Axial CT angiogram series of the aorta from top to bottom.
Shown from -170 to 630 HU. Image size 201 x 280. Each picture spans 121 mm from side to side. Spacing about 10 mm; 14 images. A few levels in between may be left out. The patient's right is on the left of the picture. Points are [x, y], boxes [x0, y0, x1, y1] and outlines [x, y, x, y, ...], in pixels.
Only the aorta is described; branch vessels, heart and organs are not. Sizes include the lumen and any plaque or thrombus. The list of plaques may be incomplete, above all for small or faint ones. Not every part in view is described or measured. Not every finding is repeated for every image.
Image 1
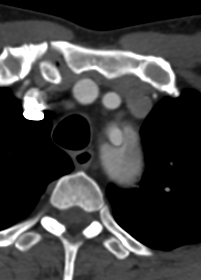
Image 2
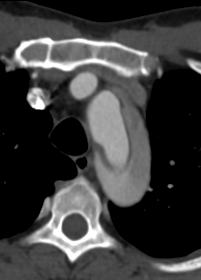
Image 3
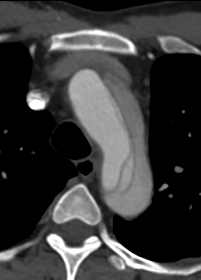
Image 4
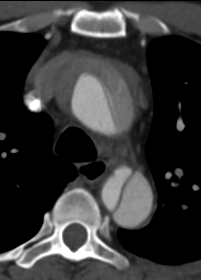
Image 1. Aortic arch outline [111, 127, 117, 127, 124, 133, 133, 132, 139, 138, 140, 165, 126, 181, 119, 181, 112, 177, 104, 166, 101, 157, 101, 148, 109, 139, 109, 129]: dissection, with two lumens, short axis about 24 mm (oblique cut). True lumen: [116, 135], on the anterior side. False lumen: [122, 163], about 230 HU.
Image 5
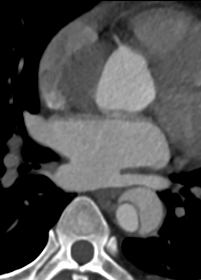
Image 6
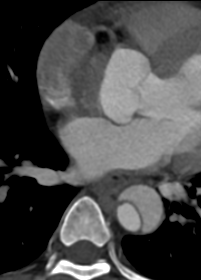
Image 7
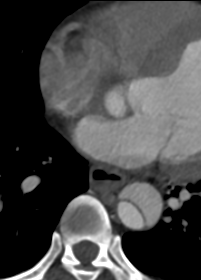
Image 5. Descending thoracic aorta outline [138, 187, 148, 187, 156, 195, 160, 203, 160, 220, 148, 232, 126, 230, 120, 225, 117, 218, 119, 198, 125, 192]: dissected, with a true and a false lumen, measuring 28 by 27 mm. True lumen: [127, 216], along the right posterior wall. False lumen: [149, 207], along the left anterior wall, near 270 HU.
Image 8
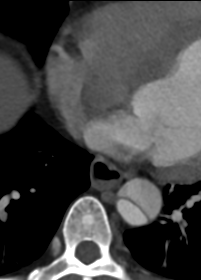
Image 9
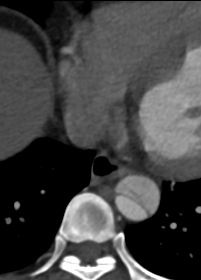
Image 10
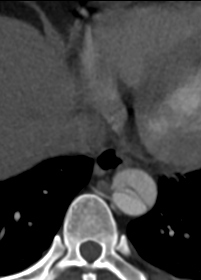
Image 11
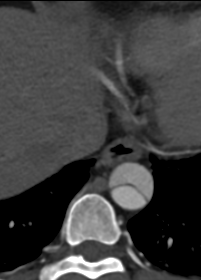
Image 10. Descending thoracic aorta outline [124, 171, 143, 172, 155, 185, 155, 197, 141, 213, 130, 214, 124, 212, 113, 201, 114, 179]: dissection, with two lumens, about 26 mm across. True lumen: [129, 202], on the right posterior side. False lumen: [142, 184], on the left anterior side, about 250 HU.
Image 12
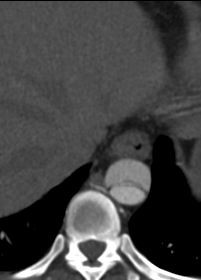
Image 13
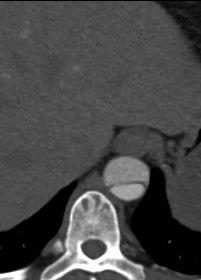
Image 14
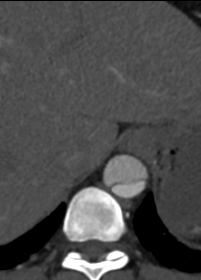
Image 14. Descending thoracic aorta outline [117, 156, 128, 156, 135, 159, 146, 171, 143, 188, 134, 195, 120, 196, 114, 193, 111, 187, 104, 182, 104, 171, 107, 165]: dissection, with two lumens, 26 x 24 mm. True lumen: [130, 188], along the posterior wall. False lumen: [125, 168], along the anterior wall, near 250 HU.
IMPRESSION
Dissection of the aortic arch and descending thoracic aorta, seen from images 1 to 14, widest on image 4 (short axis about 29 mm).